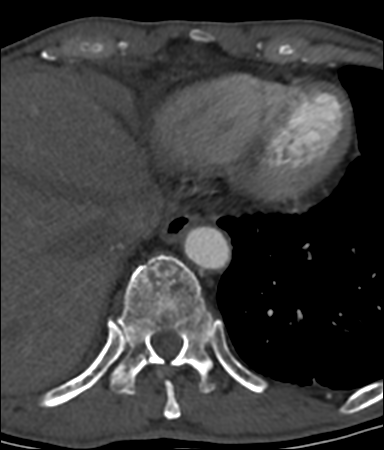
Axial CT angiography image of the chest.
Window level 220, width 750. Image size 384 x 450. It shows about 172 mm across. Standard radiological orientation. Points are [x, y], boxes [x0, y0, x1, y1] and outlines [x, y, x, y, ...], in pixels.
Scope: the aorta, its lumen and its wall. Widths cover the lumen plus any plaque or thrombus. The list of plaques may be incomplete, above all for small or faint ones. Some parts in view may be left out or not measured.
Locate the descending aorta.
[185, 227, 228, 267].
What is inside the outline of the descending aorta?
Contrast-filled lumen: about 320 HU.
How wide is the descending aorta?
Measuring 21 by 17 mm.
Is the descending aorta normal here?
No aneurysm, dissection or stenosis.